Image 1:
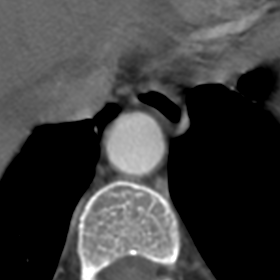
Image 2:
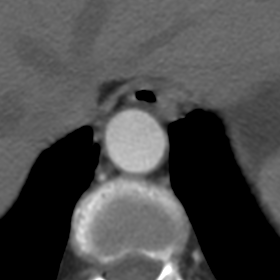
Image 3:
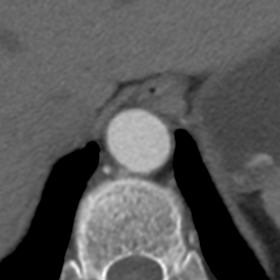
Consecutive axial CT angiography images running from head to feet.
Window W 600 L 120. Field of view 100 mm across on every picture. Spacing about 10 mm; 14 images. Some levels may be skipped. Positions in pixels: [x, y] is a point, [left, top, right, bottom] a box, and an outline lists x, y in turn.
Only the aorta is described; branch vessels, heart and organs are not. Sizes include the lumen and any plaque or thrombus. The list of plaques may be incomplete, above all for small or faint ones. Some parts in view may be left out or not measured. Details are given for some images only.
Image 3. Aorta outline [129, 111, 143, 111, 165, 128, 167, 153, 152, 168, 131, 170, 110, 149, 108, 130, 112, 120]: no aneurysm, dissection or stenosis, measuring 23 by 20 mm.
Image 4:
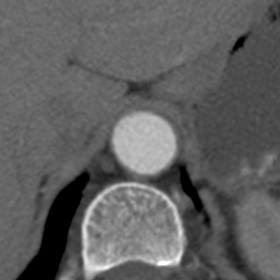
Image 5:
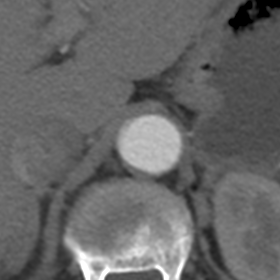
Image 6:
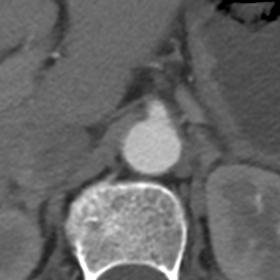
Image 5. Abdominal aorta outline [142, 117, 163, 118, 178, 133, 177, 158, 167, 168, 140, 168, 121, 153, 123, 132]: single lumen, without aneurysm or stenosis, measuring 21 by 19 mm.
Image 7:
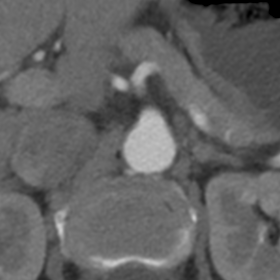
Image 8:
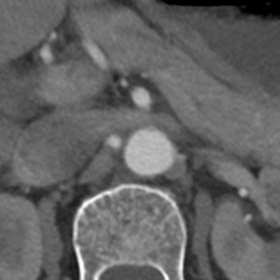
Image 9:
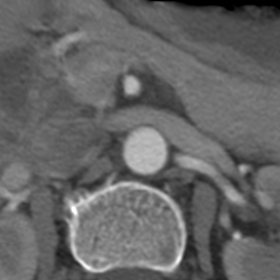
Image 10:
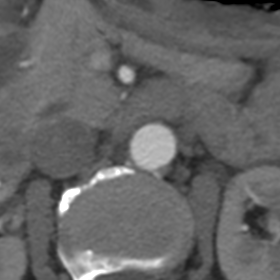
Image 9. Abdominal aorta outline [144, 130, 156, 132, 163, 141, 163, 162, 152, 172, 140, 172, 125, 158, 129, 139]: no aneurysm, dissection or stenosis, about 15 mm across.
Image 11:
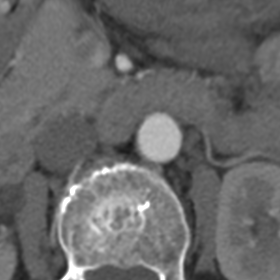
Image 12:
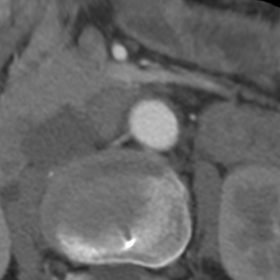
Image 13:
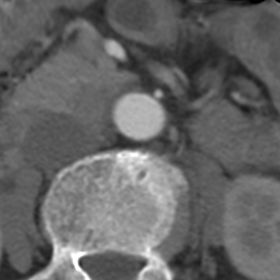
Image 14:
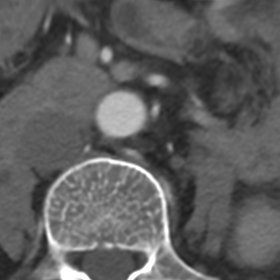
Image 12. Abdominal aorta outline [144, 102, 161, 103, 173, 115, 175, 135, 168, 144, 152, 146, 132, 132, 134, 110]: single lumen, without aneurysm or stenosis, 18 x 15 mm.
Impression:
No aneurysm, dissection or stenosis on these images.